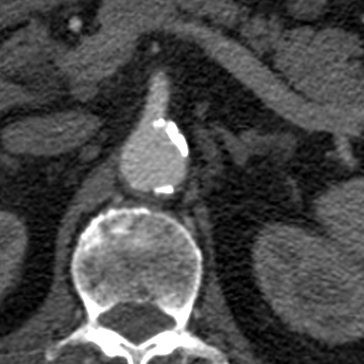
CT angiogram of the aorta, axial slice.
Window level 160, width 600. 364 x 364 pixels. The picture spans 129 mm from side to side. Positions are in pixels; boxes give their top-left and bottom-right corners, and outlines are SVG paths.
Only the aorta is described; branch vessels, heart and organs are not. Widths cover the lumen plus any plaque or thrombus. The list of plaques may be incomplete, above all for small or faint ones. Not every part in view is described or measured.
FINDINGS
Aorta x1=120 y1=116 x2=187 y2=198: single lumen, without dissection or stenosis; this cut does not show the true width, short axis about 23 mm (oblique cut). Patent lumen: outline M145 118L154 133L166 135L177 160L185 163V173L176 184L169 179H143L142 187L136 189L120 170L123 148Z. Non-calcified plaque or thrombus: (x=150, y=195), on the posterior side. Wall calcification: (x=169, y=189), along the posterior wall; (x=182, y=145), along the left anterior wall.
Conclusion:
No dissection or stenosis here. Atherosclerosis, with calcified plaque and non-calcified plaque or thrombus.